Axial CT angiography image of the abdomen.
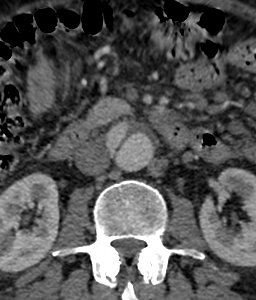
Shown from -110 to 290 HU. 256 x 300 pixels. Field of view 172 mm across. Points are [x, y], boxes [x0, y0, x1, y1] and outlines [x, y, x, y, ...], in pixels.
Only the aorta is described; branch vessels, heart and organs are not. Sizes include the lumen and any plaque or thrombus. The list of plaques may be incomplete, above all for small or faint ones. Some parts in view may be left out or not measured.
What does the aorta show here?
Abdominal aorta: [107, 123, 152, 170]
- finding: dissected, with a true and a false lumen
- size: measuring 34 by 28 mm
- true lumen: outline [120, 123, 126, 126, 126, 130, 124, 137, 121, 138, 113, 149, 114, 152, 113, 155, 111, 155, 110, 149, 107, 146, 108, 133], along the right anterior wall
- false lumen: [133, 148], along the left posterior wall, about 130 HU